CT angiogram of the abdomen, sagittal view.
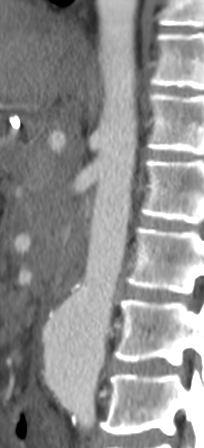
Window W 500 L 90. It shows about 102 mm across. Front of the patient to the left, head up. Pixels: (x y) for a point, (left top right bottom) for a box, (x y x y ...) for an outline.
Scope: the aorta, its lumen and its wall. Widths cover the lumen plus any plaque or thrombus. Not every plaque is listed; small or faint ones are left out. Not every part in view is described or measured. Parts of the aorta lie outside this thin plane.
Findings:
Aorta from the descending thoracic part to the abdominal part outline (97 0 136 0 132 18 136 146 130 218 126 225 116 294 72 294 70 291 81 285 85 276 96 194 94 160 98 153 93 133 99 126 104 107): no aneurysm, dissection or stenosis, only partly in this plane.
Abdominal aorta (37 294 116 409): aneurysmal dilatation, greatest width here about 32 mm. Non-calcified wall material: (40 365); (43 319).
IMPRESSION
Aneurysm of the abdominal aorta. Non-calcified plaque or thrombus.